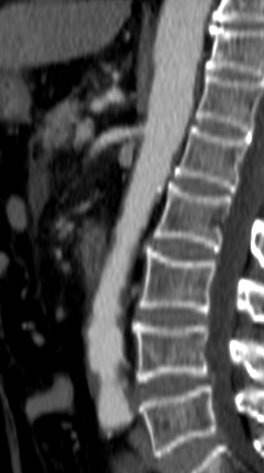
Sagittal CT angiography reformat of the abdominal aorta.
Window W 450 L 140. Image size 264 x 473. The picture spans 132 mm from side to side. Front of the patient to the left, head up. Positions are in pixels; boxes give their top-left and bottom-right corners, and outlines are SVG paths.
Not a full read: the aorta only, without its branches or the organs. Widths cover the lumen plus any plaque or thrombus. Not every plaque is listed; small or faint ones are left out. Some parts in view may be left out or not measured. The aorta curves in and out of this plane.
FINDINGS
Aorta from the descending thoracic part to the abdominal part outline M167 0L210 1L183 134L138 229L117 293L129 298L123 350L125 382L134 396L124 398L131 416L104 425L100 399L91 396L87 381L82 328L114 252L141 157Z: not aneurysmal, dissected or narrowed, greatest width here about 22 mm. Non-calcified plaque or thrombus: (x=95, y=382); (x=120, y=319); (x=121, y=371).
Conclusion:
No aneurysm, dissection or stenosis here. Atherosclerosis, with non-calcified plaque or thrombus.